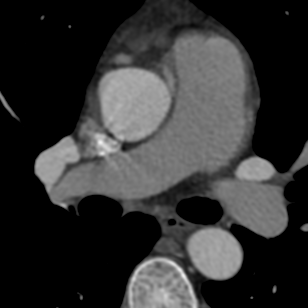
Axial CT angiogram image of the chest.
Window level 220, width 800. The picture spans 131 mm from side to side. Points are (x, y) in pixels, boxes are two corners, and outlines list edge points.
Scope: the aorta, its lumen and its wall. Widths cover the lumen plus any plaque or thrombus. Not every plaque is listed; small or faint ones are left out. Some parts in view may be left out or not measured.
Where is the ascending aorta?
(101, 69)-(169, 139).
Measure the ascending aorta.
31 x 29 mm.
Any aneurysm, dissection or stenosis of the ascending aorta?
Not aneurysmal, dissected or narrowed.
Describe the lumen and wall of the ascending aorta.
Lumen: near 320 HU.
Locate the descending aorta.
(189, 228)-(240, 278).
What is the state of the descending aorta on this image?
Normal.
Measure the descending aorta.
Measuring 24 by 20 mm.
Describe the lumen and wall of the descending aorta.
Lumen: near 320 HU.